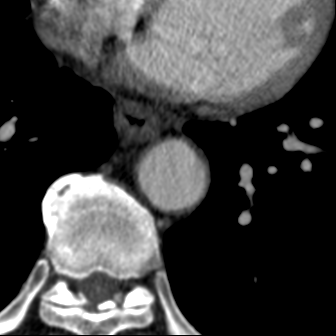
Transverse CT angiography image through the chest.
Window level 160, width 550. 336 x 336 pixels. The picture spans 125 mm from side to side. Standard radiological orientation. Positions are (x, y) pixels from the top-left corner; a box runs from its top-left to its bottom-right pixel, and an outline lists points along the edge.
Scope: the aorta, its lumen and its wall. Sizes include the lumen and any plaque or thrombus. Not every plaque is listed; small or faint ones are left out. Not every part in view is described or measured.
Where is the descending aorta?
(140, 140)-(204, 209).
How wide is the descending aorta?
Diameter about 25 mm.
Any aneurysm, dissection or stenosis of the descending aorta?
No aneurysm, dissection or stenosis.
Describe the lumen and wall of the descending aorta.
Patent lumen: about 210 HU.